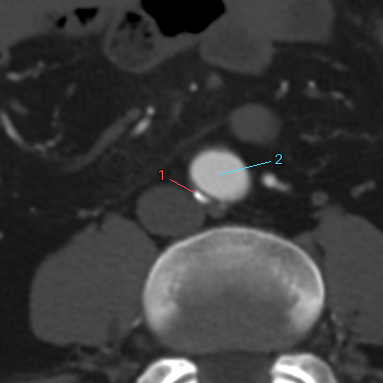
CT angiography of the abdomen, axial slice.
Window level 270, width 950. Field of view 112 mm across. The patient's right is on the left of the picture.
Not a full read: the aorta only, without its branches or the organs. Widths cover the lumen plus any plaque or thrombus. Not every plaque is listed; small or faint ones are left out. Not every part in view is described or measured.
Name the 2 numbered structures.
1. Wall calcification in the abdominal aorta.
2. Patent lumen of the abdominal aorta.
No aneurysm, dissection or stenosis here. Atherosclerosis, with calcified and non-calcified wall material.